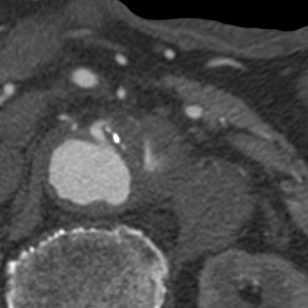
CT angiogram of the abdomen, axial slice.
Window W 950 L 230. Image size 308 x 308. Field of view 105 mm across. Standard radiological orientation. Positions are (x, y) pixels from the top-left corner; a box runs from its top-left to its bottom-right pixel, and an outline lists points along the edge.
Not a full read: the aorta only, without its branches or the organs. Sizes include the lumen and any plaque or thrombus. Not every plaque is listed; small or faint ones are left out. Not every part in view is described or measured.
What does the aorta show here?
Abdominal aorta (42, 117)-(246, 237): aneurysmal dilatation, long axis about 72 mm. Lumen: (86, 171), about 390 HU. Non-calcified wall material: outline (86, 123) (90, 124) (94, 141) (66, 140) (52, 152) (49, 177) (44, 178) (42, 161) (50, 143) (64, 131); outline (62, 198) (70, 198) (79, 205) (105, 200) (113, 204) (114, 209) (89, 213) (64, 205); outline (119, 117) (150, 117) (177, 138) (186, 163) (196, 169) (230, 171) (246, 191) (246, 210) (238, 224) (223, 235) (200, 235) (184, 223) (176, 197) (166, 189) (127, 201) (130, 177) (120, 155) (138, 153) (108, 123). Calcified plaque: (116, 138).